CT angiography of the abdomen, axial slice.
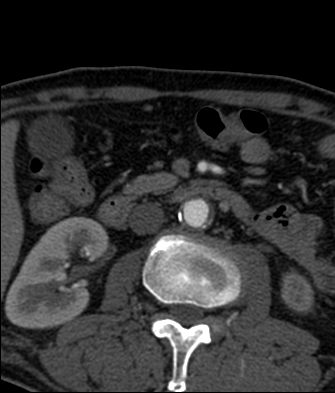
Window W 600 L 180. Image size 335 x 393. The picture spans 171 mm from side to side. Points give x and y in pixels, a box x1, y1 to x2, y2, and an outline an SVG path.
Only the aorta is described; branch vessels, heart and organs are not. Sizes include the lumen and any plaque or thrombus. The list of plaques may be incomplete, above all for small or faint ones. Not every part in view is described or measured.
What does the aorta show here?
Abdominal aorta: outline M190 200H202L206 204V223L203 226H193L178 216L179 209Z
- finding: not aneurysmal, dissected or narrowed
- size: measuring 16 by 14 mm
- calcified plaque: (x=180, y=216), along the right wall